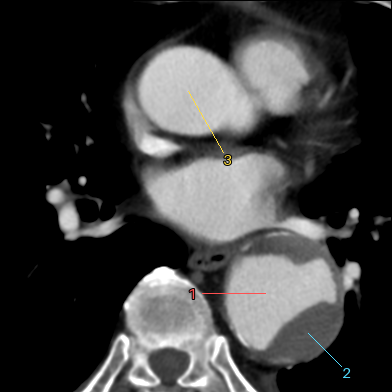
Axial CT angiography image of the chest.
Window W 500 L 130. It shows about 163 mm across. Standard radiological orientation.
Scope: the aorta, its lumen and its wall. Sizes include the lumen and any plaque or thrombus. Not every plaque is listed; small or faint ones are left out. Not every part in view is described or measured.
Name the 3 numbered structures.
1. Contrast-filled lumen of the descending thoracic aorta.
2. Non-calcified wall material in the descending thoracic aorta.
3. Contrast-filled lumen of the ascending aorta.
Borderline calibre of the ascending aorta. Aneurysm of the descending thoracic aorta. Non-calcified plaque or thrombus.